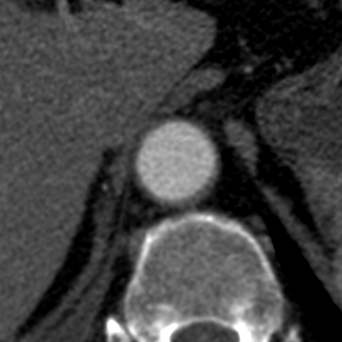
Transverse CT angiography image through the aorta.
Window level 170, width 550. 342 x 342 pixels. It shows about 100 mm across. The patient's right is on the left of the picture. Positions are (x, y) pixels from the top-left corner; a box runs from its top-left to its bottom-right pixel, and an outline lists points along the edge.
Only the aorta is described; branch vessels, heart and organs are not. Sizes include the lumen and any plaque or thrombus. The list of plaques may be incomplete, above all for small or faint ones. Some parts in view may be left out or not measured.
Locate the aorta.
(136, 122)-(213, 201).
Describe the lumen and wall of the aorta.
Lumen: about 240 HU.
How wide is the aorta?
About 23 mm across.
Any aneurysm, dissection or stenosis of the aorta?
Single lumen, without aneurysm or stenosis.